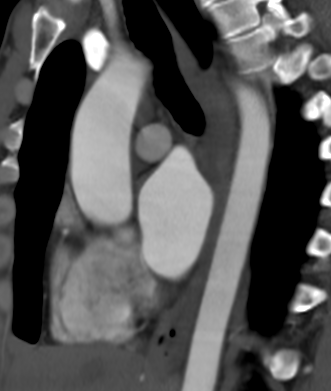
CT angiogram, oblique sagittal view along the aortic arch.
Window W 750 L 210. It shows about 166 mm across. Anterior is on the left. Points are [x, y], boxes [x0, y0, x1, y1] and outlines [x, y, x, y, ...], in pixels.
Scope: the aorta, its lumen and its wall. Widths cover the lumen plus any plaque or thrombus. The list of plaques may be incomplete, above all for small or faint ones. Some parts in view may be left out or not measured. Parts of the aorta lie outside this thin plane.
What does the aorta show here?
Ascending aorta [72, 45, 145, 220]: normal, up to about 28 mm wide on this picture.
Aorta from the descending thoracic part to the diaphragm outline [239, 84, 255, 91, 265, 106, 269, 124, 268, 154, 251, 232, 248, 236, 244, 259, 224, 329, 213, 390, 183, 390, 191, 342, 227, 207, 240, 146, 243, 124, 237, 92]: normal, greatest width here about 15 mm.